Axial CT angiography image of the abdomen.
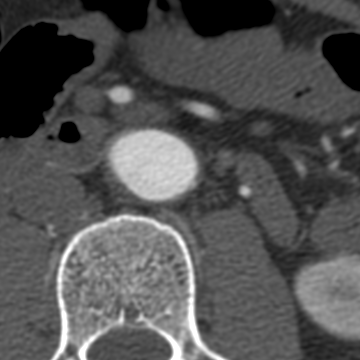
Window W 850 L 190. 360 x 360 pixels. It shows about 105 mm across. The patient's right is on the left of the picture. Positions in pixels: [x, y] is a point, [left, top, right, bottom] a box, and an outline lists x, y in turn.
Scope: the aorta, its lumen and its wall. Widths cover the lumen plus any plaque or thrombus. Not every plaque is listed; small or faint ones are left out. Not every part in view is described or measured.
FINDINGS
Abdominal aorta [112, 130, 196, 198]: not aneurysmal, dissected or narrowed, about 20 mm wide, cut at a slant. Contrast-filled lumen: about 440 HU.
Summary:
No aneurysm, dissection or stenosis here.